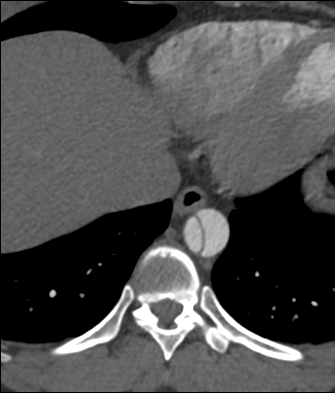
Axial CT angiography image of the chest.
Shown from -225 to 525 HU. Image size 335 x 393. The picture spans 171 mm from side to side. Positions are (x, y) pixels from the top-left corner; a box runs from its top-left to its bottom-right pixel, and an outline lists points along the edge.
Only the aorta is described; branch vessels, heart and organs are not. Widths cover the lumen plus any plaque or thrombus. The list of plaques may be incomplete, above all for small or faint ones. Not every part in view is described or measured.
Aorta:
Descending aorta outline (202, 210) (218, 212) (227, 224) (227, 239) (223, 247) (208, 256) (193, 251) (187, 244) (185, 235) (187, 222): dissection, with two lumens, diameter about 23 mm. True lumen: outline (192, 217) (197, 220) (201, 228) (201, 246) (198, 251) (193, 251) (186, 241) (185, 228), along the right wall. False lumen: (215, 230), on the left side, about 300 HU.
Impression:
Dissection of the descending aorta.